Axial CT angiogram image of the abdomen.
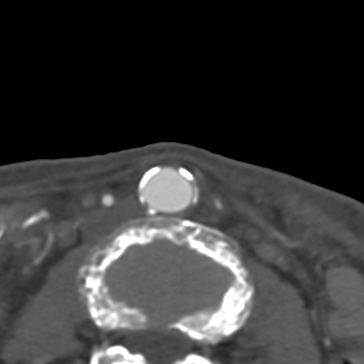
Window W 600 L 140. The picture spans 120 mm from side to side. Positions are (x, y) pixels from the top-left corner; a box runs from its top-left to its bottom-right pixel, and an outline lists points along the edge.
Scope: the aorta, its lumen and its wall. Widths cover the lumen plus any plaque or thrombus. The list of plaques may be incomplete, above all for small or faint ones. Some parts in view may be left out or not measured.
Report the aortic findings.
Abdominal aorta (139, 167)-(195, 211): single lumen, without aneurysm or stenosis, about 15 mm wide, cut at a slant. Lumen: outline (162, 169) (177, 171) (189, 183) (191, 200) (184, 207) (163, 211) (146, 201) (143, 186), about 280 HU. Wall calcification: (147, 176), on the right anterior side; (185, 173), along the left anterior wall.